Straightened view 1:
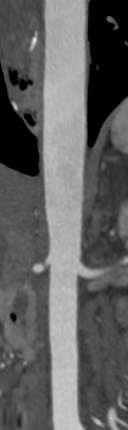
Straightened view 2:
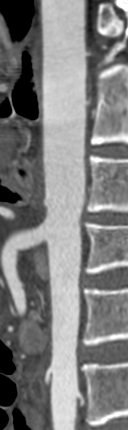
CT angiogram: the aorta straightened along its center line, two perpendicular views.
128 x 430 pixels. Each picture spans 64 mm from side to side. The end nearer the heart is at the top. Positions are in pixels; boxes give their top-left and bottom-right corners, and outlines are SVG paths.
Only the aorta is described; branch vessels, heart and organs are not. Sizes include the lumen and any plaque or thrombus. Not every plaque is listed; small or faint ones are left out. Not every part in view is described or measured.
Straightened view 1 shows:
Aorta from the descending thoracic part to the abdominal part x1=43 y1=0 x2=85 y2=429: no aneurysm, dissection or stenosis, greatest width here about 20 mm.
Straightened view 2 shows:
Aorta from the descending thoracic part to the abdominal part x1=42 y1=0 x2=86 y2=429: no aneurysm, dissection or stenosis, greatest width here about 22 mm.
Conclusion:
No aneurysm, dissection or stenosis here.